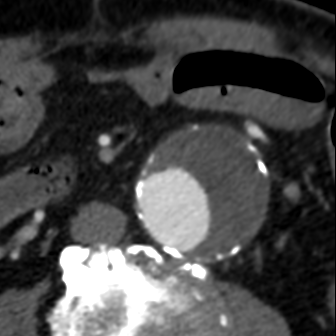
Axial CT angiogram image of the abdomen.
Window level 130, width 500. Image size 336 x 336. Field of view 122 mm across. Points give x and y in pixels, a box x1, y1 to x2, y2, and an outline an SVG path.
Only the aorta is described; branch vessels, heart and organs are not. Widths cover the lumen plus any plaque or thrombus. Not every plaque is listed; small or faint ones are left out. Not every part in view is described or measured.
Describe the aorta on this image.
Abdominal aorta: x1=130 y1=125 x2=269 y2=262
- finding: aneurysm
- size: measuring 51 by 48 mm
- lumen: (x=174, y=207), on the right posterior side
- non-calcified plaque or thrombus: outline M200 125L226 128L243 145L250 143L247 159L263 164L269 191L263 214L243 241H217L213 258L198 262L194 248L209 228L200 184L171 166L143 179L137 175L162 141Z, on the left anterior side, about 40 HU
- wall calcification: (x=174, y=252), on the right posterior side